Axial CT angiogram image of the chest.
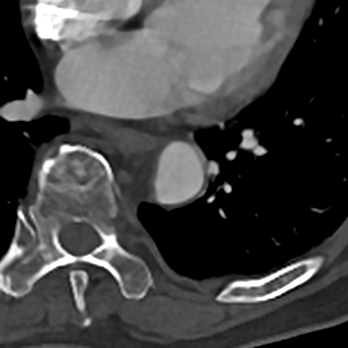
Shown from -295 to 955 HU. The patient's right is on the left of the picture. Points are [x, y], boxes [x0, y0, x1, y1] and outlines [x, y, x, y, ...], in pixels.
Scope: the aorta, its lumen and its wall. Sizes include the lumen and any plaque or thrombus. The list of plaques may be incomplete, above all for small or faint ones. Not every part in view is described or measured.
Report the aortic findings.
Descending aorta [158, 144, 203, 203]: not aneurysmal, dissected or narrowed. Contrast-filled lumen: about 460 HU.